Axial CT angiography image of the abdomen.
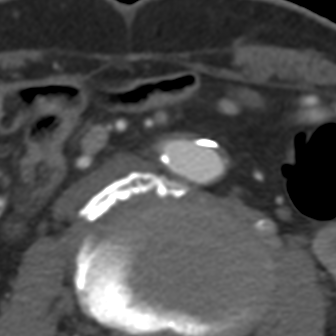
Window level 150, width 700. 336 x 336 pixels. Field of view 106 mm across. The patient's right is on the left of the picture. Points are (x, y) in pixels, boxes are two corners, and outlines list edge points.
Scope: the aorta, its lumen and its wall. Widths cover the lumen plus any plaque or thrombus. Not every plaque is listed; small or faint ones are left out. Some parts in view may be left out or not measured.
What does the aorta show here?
Abdominal aorta: (162, 139)-(221, 180)
- finding: single lumen, without aneurysm or stenosis
- size: short axis about 12 mm (oblique cut)
- lumen: near 260 HU
- calcified plaque: (165, 159), along the right wall; (206, 142), on the left anterior side